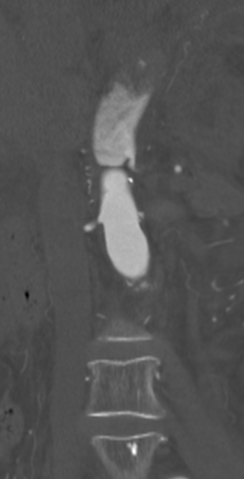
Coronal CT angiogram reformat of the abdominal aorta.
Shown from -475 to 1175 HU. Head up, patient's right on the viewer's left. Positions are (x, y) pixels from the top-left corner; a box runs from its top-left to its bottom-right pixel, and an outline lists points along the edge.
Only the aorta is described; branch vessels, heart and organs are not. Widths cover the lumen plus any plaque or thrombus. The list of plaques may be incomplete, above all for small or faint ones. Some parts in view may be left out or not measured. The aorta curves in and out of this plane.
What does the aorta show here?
Aorta outline (145, 60) (164, 61) (156, 84) (143, 87) (148, 98) (133, 132) (134, 165) (119, 166) (135, 168) (122, 170) (133, 179) (129, 184) (127, 177) (108, 173) (109, 166) (97, 161) (92, 137) (100, 104) (115, 87) (108, 84) (121, 67): dissected, though this cut is not the best view of it, only partly in this plane. True lumen: outline (110, 166) (116, 166) (126, 176) (109, 173). False lumen: (115, 128), about 430 HU. Non-calcified plaque or thrombus: (128, 76). Wall calcification: (130, 180).
Abdominal aorta (97, 171)-(148, 278): not aneurysmal, dissected or narrowed.